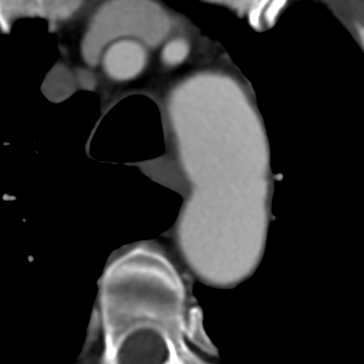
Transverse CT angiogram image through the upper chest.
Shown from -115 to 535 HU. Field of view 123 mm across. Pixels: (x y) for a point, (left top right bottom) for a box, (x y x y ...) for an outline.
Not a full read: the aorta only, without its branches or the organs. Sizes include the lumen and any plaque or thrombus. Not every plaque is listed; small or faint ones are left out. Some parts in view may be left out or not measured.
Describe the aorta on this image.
Aortic arch outline (200 75 226 76 241 91 260 126 266 152 262 198 264 226 260 247 253 264 232 281 204 277 188 261 180 237 180 226 194 196 196 183 182 160 180 138 171 115 172 95 185 82): no aneurysm, dissection or stenosis, seen along its length, about 28 mm in width. Patent lumen: near 300 HU.